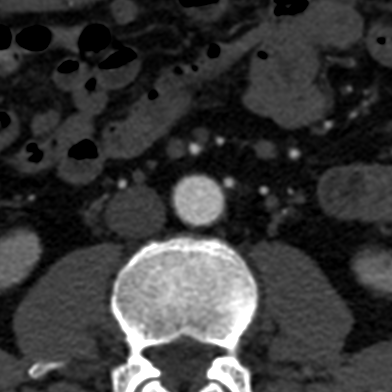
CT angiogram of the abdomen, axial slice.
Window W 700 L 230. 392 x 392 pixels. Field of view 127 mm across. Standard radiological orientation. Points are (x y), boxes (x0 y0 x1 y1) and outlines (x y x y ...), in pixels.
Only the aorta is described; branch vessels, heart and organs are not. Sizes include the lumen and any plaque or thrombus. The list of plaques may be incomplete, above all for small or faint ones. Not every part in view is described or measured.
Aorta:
Abdominal aorta (176 179 220 221): no aneurysm, dissection or stenosis, 15 x 14 mm.
IMPRESSION
No aneurysm, dissection or stenosis here.